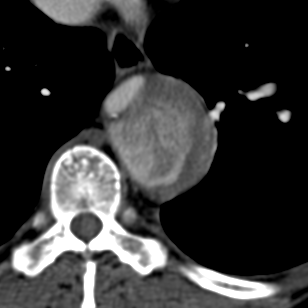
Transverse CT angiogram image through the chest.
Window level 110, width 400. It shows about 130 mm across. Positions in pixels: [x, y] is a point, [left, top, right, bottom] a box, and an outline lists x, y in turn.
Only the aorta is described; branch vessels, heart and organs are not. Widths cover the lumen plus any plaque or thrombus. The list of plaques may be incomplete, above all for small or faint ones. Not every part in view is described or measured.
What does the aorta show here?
Descending thoracic aorta [105, 75, 213, 190]: dissection, about 41 mm wide, cut at a slant. True lumen: outline [139, 75, 142, 77, 142, 85, 136, 96, 120, 111, 107, 111, 107, 98, 124, 82], on the right anterior side, about 160 HU. False lumen: [139, 160], on the right posterior side, about 120 HU. Non-calcified plaque or thrombus: outline [143, 75, 166, 77, 185, 88, 212, 126, 212, 160, 186, 187, 158, 187, 178, 177, 189, 150, 188, 122, 177, 109, 168, 112, 175, 115, 173, 120, 153, 108, 133, 125, 118, 122, 105, 128, 105, 113, 115, 120, 137, 96], on the left anterior side.